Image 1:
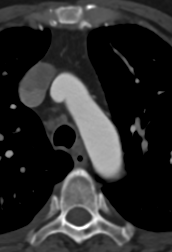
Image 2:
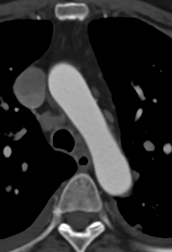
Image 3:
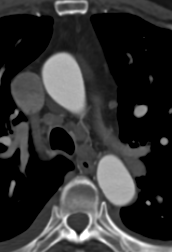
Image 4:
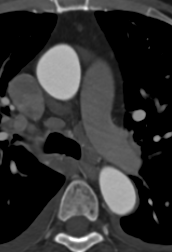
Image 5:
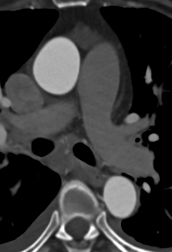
Consecutive axial CT angiogram images running from head to feet.
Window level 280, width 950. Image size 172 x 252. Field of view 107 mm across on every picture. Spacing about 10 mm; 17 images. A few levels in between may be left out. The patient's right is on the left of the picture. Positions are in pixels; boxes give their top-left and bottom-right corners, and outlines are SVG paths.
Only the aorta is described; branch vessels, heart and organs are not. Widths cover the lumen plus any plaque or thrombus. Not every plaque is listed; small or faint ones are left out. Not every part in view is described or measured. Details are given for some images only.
Image 3. Ascending aorta outline M59 52L70 54L80 69L85 88V111L82 114L73 113L54 101L43 83V65L50 56Z: normal, short axis about 24 mm (oblique cut). Descending thoracic aorta outline M101 155L116 156L129 172L134 184V196L128 203L116 205L105 197L96 179L97 161Z: normal, about 21 mm wide, cut at a slant.
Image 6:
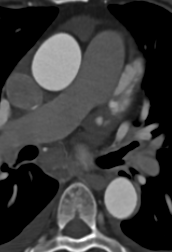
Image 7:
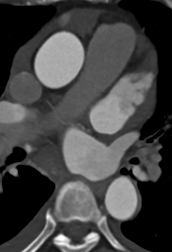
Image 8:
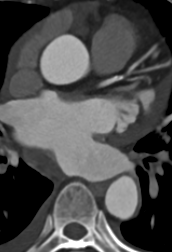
Image 7. Ascending aorta outline M58 32H69L78 38L83 49V61L77 74L68 83L61 87L51 88L44 85L38 79L35 73L34 63L39 48L48 38Z: no aneurysm, dissection or stenosis, about 29 mm wide, cut at a slant. Descending thoracic aorta outline M120 176L130 179L137 195L136 208L133 214L126 219L113 217L106 210L105 206L107 188L114 179Z: unremarkable, about 20 mm wide, cut at a slant.
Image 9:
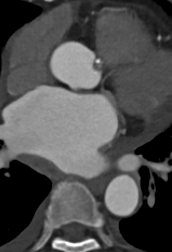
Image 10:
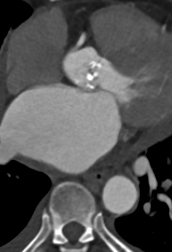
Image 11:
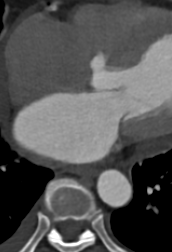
Image 10. Proximal ascending aorta outline M79 43H82L86 47H97L101 52V56L107 58L114 65V69L98 97H92L74 90L72 88V82L62 67L66 54Z: single lumen, without aneurysm or stenosis, measuring 34 by 29 mm. Descending thoracic aorta outline M115 175H123L129 178L137 190V198L133 205L119 215H115L109 211L102 199L103 188L106 182Z: normal, diameter about 23 mm.
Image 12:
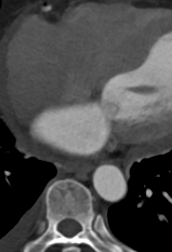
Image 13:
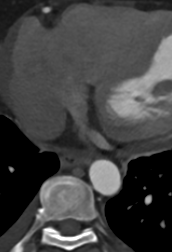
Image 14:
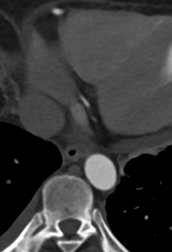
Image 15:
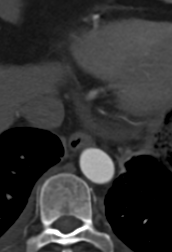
Image 14. Descending thoracic aorta outline M95 154H100L108 158L115 168V184L108 189L96 188L89 181L84 171L86 160Z: normal, short axis about 19 mm (oblique cut).
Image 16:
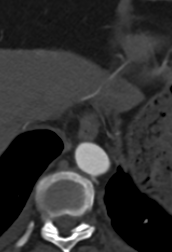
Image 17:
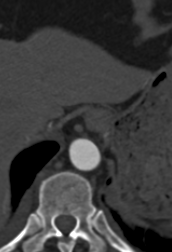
Image 16. Aorta outline M83 142L98 145L107 154L109 166L105 172L97 176H92L79 168L75 159V150Z: unremarkable, short axis about 19 mm (oblique cut).
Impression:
No aneurysm, dissection or stenosis on these images.